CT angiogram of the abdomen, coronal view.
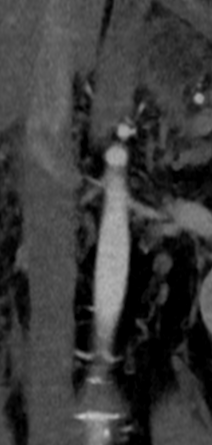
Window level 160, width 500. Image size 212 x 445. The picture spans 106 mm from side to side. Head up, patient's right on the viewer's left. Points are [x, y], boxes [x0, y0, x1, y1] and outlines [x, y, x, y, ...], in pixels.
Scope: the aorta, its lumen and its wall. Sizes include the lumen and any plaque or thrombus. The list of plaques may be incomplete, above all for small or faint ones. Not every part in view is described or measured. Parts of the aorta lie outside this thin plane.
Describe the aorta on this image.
Abdominal aorta [95, 174, 132, 330]: unremarkable, greatest width here about 15 mm.